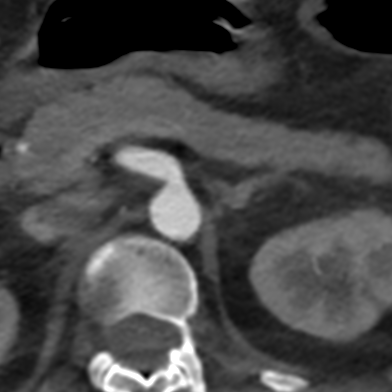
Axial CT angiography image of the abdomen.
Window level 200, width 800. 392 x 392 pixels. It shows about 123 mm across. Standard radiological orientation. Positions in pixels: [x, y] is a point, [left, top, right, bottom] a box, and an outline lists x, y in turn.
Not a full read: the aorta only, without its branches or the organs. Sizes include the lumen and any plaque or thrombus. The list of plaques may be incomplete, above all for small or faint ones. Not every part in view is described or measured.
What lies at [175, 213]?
Patent lumen of the abdominal aorta.
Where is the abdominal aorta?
Outline [170, 177, 184, 181, 199, 207, 199, 224, 188, 237, 162, 233, 151, 218, 151, 202].
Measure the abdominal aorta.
About 15 mm wide, cut at a slant.
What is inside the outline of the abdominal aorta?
Patent lumen: about 410 HU.
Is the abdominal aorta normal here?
Unremarkable.